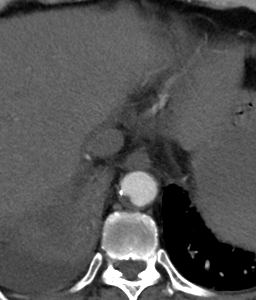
Axial CT angiogram image of the aorta.
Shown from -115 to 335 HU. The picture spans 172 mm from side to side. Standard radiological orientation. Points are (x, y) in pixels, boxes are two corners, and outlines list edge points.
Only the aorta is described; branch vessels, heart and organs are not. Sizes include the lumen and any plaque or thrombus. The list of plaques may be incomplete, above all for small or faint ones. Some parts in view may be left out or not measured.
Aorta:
Aorta (120, 168)-(161, 208): no aneurysm, dissection or stenosis, 28 x 28 mm. Patent lumen: outline (138, 171) (151, 177) (156, 188) (153, 198) (143, 205) (135, 204) (128, 194) (124, 194) (121, 188) (123, 179) (127, 175). Non-calcified wall material: (156, 179), along the left wall, about 10 HU. Calcified plaque: (121, 192), along the right wall.
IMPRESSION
No aneurysm, dissection or stenosis here. Atherosclerosis, with calcified and non-calcified wall material.